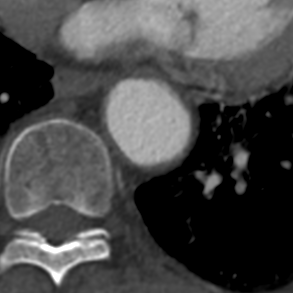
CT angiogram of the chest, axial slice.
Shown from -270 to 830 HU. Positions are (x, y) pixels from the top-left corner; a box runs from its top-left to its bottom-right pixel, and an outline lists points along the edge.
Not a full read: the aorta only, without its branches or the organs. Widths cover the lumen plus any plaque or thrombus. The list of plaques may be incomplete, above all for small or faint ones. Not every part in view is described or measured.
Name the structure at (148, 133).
Patent lumen of the descending aorta.
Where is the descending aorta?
(102, 74)-(195, 170).
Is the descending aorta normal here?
No dissection or stenosis seen.
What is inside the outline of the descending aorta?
Patent lumen: outline (127, 79) (153, 81) (165, 88) (186, 112) (186, 142) (170, 158) (156, 163) (137, 163) (120, 148) (109, 130) (107, 106) (111, 93), near 460 HU. Non-calcified plaque or thrombus: outline (135, 74) (153, 74) (169, 81) (188, 102) (195, 118) (195, 137) (188, 153) (179, 163) (162, 170) (144, 170) (142, 165) (162, 162) (179, 152) (187, 142) (190, 117) (165, 87) (153, 80) (134, 80), on the left side.